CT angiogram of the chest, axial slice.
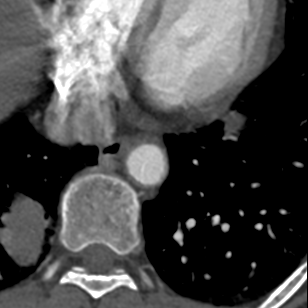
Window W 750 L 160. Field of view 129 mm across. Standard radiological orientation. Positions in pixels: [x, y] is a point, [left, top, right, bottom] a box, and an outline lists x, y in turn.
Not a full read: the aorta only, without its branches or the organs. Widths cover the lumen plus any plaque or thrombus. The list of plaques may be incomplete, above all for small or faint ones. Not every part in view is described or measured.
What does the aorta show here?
Descending thoracic aorta: [128, 146, 163, 183]
- finding: single lumen, without aneurysm or stenosis
- size: 16 x 15 mm
- contrast-filled lumen: about 340 HU